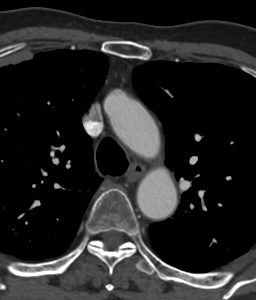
Transverse CT angiography image through the chest.
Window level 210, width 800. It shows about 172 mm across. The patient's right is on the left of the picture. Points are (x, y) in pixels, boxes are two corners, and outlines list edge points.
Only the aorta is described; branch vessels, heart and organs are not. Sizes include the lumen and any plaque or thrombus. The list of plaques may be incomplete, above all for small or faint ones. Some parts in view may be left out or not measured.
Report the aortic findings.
Ascending aorta outline (119, 94) (123, 94) (130, 101) (138, 103) (152, 120) (157, 132) (156, 151) (152, 155) (145, 155) (130, 147) (115, 130) (111, 116) (108, 113) (108, 106) (110, 100): single lumen, without aneurysm or stenosis, cut lengthwise, about 24 mm wide. Contrast-filled lumen: about 310 HU.
Descending thoracic aorta outline (158, 170) (162, 170) (170, 180) (175, 192) (175, 203) (172, 209) (164, 216) (152, 217) (147, 215) (140, 207) (138, 193) (143, 181) (151, 173): no aneurysm, dissection or stenosis, short axis about 25 mm (oblique cut).